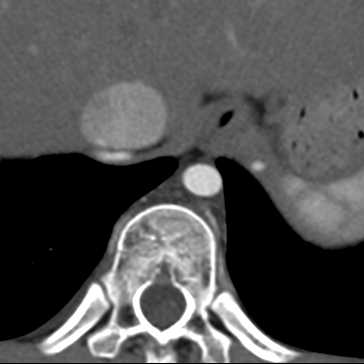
CT angiogram of the aorta, axial slice.
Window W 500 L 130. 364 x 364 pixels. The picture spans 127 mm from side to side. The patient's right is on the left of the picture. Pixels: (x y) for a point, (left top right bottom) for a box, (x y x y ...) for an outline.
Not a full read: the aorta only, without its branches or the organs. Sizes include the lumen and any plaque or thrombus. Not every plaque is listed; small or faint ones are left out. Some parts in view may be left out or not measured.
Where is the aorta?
(187 165 218 193).
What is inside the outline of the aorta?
Contrast-filled lumen: near 280 HU.
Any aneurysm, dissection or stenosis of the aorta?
Not aneurysmal, dissected or narrowed.
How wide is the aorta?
Short axis about 9 mm (oblique cut).